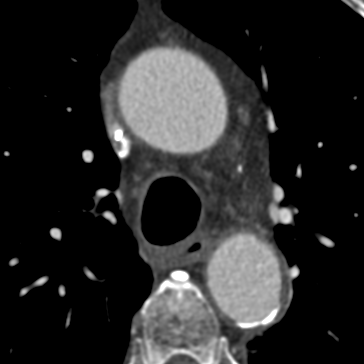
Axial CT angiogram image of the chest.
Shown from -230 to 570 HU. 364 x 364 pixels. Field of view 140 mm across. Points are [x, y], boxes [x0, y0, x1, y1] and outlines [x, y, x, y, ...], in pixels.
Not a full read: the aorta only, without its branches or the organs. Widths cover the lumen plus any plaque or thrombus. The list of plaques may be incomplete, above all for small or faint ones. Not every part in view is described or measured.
FINDINGS
Ascending aorta [119, 50, 225, 151]: mild dilatation, measuring 44 by 37 mm.
Descending aorta [208, 234, 291, 329]: single lumen, without aneurysm or stenosis, short axis about 30 mm (oblique cut). Contrast-filled lumen: about 300 HU. Non-calcified plaque or thrombus: [285, 292], along the left wall, about 30 HU. Wall calcification: [268, 319], on the posterior side.
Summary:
Mild dilatation of the ascending aorta. Atherosclerosis, with calcified plaque and non-calcified plaque or thrombus.